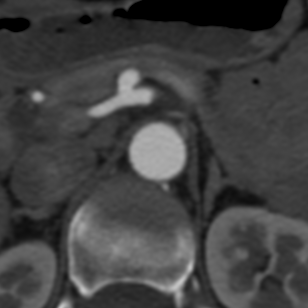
Transverse CT angiogram image through the aorta.
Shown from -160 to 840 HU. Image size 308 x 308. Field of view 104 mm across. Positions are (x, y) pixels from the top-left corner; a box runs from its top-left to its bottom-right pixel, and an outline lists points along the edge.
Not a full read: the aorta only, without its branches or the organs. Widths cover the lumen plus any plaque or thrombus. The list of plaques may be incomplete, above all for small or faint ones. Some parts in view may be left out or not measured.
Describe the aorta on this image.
Aorta outline (148, 123) (166, 123) (174, 127) (184, 141) (184, 164) (166, 180) (142, 176) (129, 159) (133, 136): normal, diameter about 19 mm.